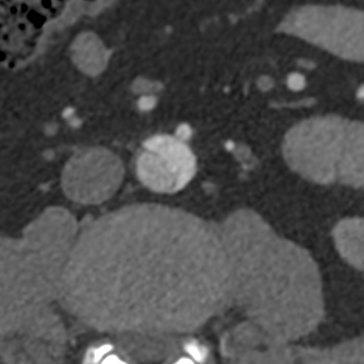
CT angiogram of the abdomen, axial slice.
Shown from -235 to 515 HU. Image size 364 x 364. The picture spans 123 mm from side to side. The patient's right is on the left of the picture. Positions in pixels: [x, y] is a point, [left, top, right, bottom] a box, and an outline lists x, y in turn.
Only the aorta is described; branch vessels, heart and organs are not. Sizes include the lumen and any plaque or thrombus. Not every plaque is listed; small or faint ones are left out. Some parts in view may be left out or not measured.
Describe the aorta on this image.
Abdominal aorta [138, 136, 193, 189]: dissected, with a true and a false lumen, measuring 19 by 18 mm. True lumen: outline [142, 153, 153, 155, 149, 163, 153, 170, 173, 177, 167, 189, 155, 189, 140, 178, 138, 159], on the right posterior side. False lumen: outline [153, 136, 176, 136, 185, 143, 193, 155, 193, 175, 189, 179, 178, 179, 160, 171, 164, 158, 147, 153, 144, 147], along the left anterior wall, near 270 HU.